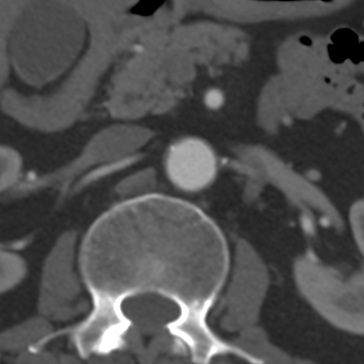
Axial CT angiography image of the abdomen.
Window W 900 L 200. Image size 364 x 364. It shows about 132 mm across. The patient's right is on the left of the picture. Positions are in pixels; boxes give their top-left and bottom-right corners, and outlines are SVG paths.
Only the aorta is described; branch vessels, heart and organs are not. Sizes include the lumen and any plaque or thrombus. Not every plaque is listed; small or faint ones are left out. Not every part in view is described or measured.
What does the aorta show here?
Abdominal aorta: outline M185 140L201 141L217 158V168L211 179L198 188H183L168 173L170 147Z
- finding: no aneurysm, dissection or stenosis
- size: about 18 mm across